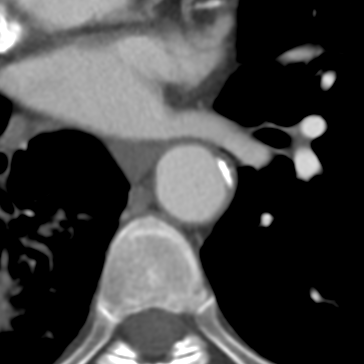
Axial CT angiography image of the chest.
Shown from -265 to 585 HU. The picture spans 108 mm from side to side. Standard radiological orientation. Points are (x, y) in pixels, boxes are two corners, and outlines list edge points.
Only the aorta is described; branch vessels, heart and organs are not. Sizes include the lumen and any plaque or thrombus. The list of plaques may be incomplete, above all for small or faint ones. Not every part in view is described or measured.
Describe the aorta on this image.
Descending thoracic aorta (157, 144)-(233, 220): single lumen, without aneurysm or stenosis, about 23 mm across. Wall calcification: (222, 165), on the left side.